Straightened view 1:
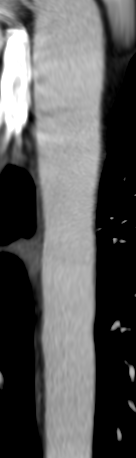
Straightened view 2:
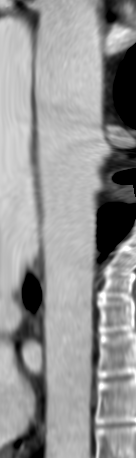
Straightened (curved planar) CT angiogram reformats of the aorta in two planes at right angles.
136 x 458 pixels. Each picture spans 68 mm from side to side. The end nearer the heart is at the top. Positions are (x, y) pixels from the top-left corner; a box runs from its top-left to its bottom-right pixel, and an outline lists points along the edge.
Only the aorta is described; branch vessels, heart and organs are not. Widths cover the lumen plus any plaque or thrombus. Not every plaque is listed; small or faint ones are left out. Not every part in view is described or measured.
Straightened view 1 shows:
[{"segment": "aorta from the ascending part to the descending thoracic part", "location": "(33, 0)-(102, 457)", "finding": "no aneurysm, dissection or stenosis", "size": "up to about 34 mm wide on this picture"}]
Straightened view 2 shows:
[{"segment": "aorta from the ascending part to the descending thoracic part", "location": "(36, 0)-(107, 457)", "finding": "no aneurysm, dissection or stenosis", "size": "up to about 32 mm wide on this picture"}]
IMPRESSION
No aneurysm, dissection or stenosis here.